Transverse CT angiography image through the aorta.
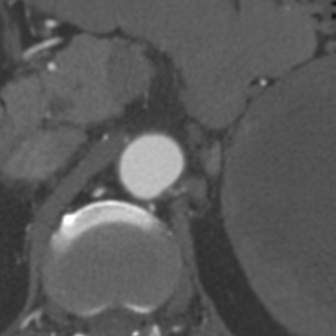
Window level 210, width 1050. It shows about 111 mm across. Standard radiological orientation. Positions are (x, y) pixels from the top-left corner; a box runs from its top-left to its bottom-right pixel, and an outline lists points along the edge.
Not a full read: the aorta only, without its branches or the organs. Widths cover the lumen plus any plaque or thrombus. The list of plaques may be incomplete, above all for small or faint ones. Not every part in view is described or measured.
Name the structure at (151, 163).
Patent lumen of the aorta.
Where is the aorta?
(119, 134)-(183, 198).
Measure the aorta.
Measuring 23 by 20 mm.
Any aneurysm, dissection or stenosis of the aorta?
No aneurysm, dissection or stenosis.
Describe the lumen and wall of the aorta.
Patent lumen: about 450 HU.